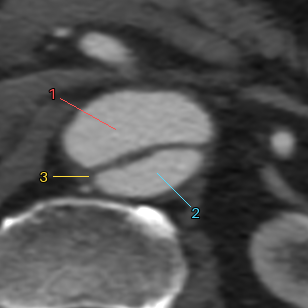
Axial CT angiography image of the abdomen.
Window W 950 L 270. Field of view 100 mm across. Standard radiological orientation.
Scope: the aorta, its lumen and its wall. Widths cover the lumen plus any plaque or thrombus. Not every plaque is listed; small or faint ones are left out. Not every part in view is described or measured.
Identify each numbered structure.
1. False lumen of the abdominal aorta.
2. True lumen of the abdominal aorta.
3. Non-calcified plaque or thrombus in the abdominal aorta.
Dissection of the abdominal aorta.